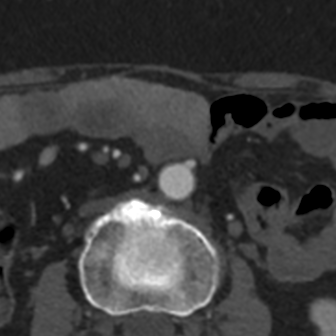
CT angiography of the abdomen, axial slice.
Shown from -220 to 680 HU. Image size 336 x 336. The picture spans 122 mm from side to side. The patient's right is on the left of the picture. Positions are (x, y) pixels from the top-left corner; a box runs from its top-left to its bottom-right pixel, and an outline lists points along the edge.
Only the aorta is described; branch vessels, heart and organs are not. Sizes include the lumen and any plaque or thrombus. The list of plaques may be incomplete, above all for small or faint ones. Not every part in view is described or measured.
Aorta:
Abdominal aorta outline (174, 165) (184, 165) (192, 177) (192, 187) (182, 197) (172, 197) (161, 188) (163, 171): no aneurysm, dissection or stenosis, about 12 mm across.
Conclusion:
No aneurysm, dissection or stenosis here.